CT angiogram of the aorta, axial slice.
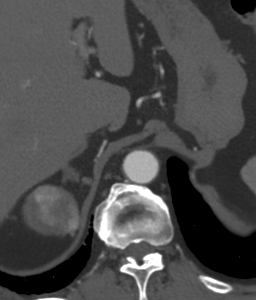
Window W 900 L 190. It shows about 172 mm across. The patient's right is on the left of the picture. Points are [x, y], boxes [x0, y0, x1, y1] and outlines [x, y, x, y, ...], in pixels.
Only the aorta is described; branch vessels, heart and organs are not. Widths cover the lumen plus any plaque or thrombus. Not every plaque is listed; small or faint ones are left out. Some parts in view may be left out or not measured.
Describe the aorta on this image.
Aorta [123, 150, 158, 182]: single lumen, without aneurysm or stenosis, diameter about 23 mm. Lumen: near 360 HU.